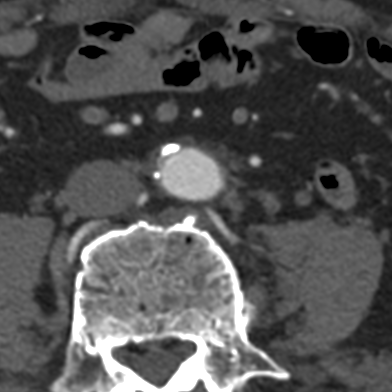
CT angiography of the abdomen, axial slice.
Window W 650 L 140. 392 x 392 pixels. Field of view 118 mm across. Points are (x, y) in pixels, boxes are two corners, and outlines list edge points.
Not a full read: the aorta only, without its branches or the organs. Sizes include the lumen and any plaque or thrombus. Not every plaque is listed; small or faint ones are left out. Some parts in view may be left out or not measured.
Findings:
Abdominal aorta (155, 144)-(223, 198): single lumen, without aneurysm or stenosis, short axis about 15 mm (oblique cut). Calcified plaque: (157, 175), on the right side; (171, 148), on the right anterior side.
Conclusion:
No aneurysm, dissection or stenosis here. Atherosclerosis, with aortic wall calcification.